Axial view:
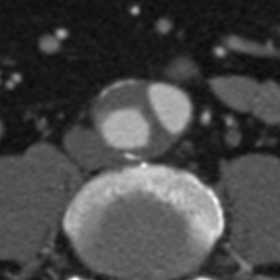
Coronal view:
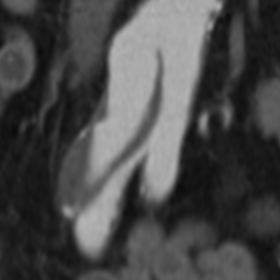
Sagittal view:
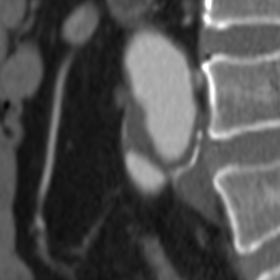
Enlarged CT angiogram views of one spot on the aorta in three planes.
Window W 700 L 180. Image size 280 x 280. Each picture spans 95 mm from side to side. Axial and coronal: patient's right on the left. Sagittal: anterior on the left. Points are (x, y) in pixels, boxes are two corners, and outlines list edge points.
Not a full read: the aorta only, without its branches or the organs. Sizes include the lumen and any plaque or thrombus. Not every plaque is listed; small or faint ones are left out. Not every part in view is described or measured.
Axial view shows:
[{"segment": "abdominal aorta", "location": "outline (116, 83) (170, 87) (188, 103) (184, 125) (170, 137) (158, 155) (146, 161) (122, 161) (102, 146) (96, 134) (92, 113) (94, 99)", "finding": "aneurysm with dissection", "size": "measuring 33 by 27 mm", "true lumen": "outline (154, 85) (170, 87) (186, 99) (188, 115) (180, 129) (171, 131) (153, 107) (149, 90), on the left anterior side, about 290 HU", "false lumen": "outline (118, 111) (139, 114) (147, 125) (144, 143) (122, 147) (108, 140) (104, 135) (104, 123), on the right posterior side, about 300 HU", "non-calcified plaque or thrombus": "outline (132, 83) (148, 87) (152, 107) (172, 132) (166, 147) (146, 161) (131, 151) (134, 146) (144, 144) (148, 134) (148, 125) (139, 112) (118, 110) (101, 125) (107, 141) (125, 149) (124, 159) (111, 155) (102, 146) (94, 125) (102, 99)"}]
Conclusion:
Aneurysm with dissection of the abdominal aorta.